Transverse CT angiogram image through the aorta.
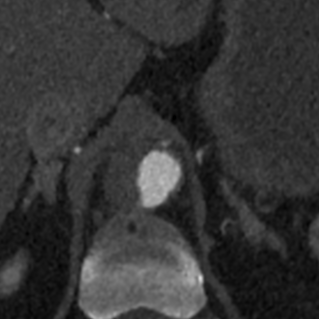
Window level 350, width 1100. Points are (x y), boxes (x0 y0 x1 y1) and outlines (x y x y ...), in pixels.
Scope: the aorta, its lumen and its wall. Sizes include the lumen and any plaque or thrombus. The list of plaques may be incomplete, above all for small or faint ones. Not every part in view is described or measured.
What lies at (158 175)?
True lumen of the aorta.
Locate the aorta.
Outline (153 150 165 152 177 162 179 176 175 187 163 202 154 206 126 209 116 204 104 189 104 176 109 166 121 157 142 157).
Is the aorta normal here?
Dissected, with a true and a false lumen.
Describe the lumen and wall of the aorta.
True lumen: (158 175), on the left side. False lumen: (120 181), on the right side, near 50 HU.